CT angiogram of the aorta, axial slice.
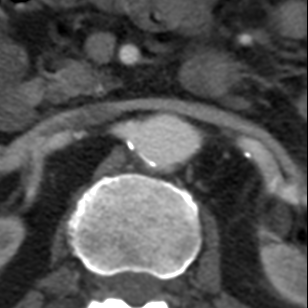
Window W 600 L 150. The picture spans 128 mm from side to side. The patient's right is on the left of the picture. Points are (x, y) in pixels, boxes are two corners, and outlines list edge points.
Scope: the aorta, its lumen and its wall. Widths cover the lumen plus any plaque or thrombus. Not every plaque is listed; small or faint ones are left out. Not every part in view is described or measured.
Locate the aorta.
Outline (157, 115) (176, 116) (193, 128) (196, 149) (173, 172) (157, 173) (146, 169) (128, 144) (128, 136) (136, 126).
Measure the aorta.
Diameter about 26 mm.
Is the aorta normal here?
Wider than usual; no dissection or stenosis.
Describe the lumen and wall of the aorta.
Lumen: outline (160, 115) (176, 116) (188, 123) (193, 128) (196, 141) (196, 149) (183, 160) (173, 162) (169, 169) (157, 169) (157, 160) (150, 157) (152, 154) (147, 147) (138, 146) (134, 141) (128, 140) (131, 133) (139, 131) (137, 127) (141, 121). Non-calcified wall material: (175, 166), on the left posterior side, about 80 HU. Calcified plaque: (130, 145), along the right posterior wall.